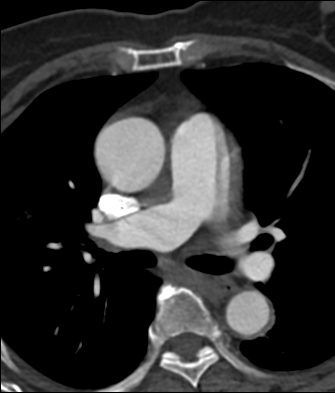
Transverse CT angiogram image through the chest.
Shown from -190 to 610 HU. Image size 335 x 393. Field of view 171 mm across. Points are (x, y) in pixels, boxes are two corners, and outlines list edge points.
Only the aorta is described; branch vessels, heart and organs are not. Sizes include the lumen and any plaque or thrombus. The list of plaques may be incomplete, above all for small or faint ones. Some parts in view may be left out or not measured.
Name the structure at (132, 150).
Patent lumen of the ascending aorta.
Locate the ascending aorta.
(96, 118)-(164, 192).
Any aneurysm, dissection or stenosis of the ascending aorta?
Borderline in width, below aneurysm size; no dissection or stenosis.
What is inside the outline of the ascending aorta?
Patent lumen: near 360 HU.
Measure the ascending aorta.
Measuring 38 by 35 mm.
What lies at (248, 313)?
Patent lumen of the descending thoracic aorta.
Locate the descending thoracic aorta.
(225, 291)-(274, 338).
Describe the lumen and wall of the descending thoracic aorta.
Patent lumen: near 330 HU. Non-calcified wall material: outline (268, 302) (273, 307) (274, 319) (270, 327) (261, 333) (260, 331) (269, 321), on the left side.
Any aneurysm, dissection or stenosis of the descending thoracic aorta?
Not aneurysmal, dissected or narrowed.
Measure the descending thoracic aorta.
About 25 mm across.